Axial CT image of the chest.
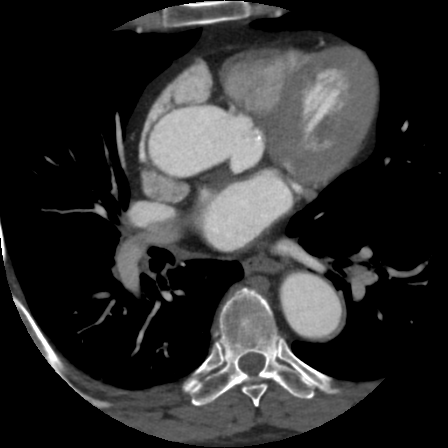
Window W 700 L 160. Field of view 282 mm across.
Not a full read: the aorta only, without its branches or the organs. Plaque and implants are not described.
Aortic parts shown: ascending aorta and descending aorta.
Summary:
Arterial phase. The aortic blood measures about 320 HU. No aneurysm or dissection.